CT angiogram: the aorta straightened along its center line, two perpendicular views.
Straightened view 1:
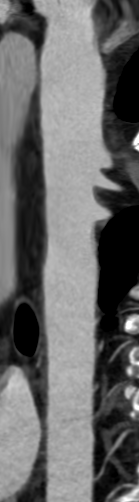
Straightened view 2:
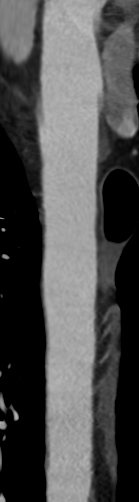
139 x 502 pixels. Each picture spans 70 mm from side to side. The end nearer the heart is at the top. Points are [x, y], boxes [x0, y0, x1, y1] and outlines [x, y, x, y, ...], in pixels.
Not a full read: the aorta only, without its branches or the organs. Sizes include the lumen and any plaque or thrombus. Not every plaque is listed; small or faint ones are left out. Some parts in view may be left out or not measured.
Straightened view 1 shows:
Aorta from the ascending part to the descending thoracic part [34, 0, 110, 501]: not aneurysmal, dissected or narrowed, greatest width here about 31 mm.
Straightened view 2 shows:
Aorta from the ascending part to the descending thoracic part [39, 0, 102, 501]: not aneurysmal, dissected or narrowed, up to about 30 mm wide on this picture. Non-calcified plaque or thrombus: [90, 499].
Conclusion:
No aneurysm, dissection or stenosis here. Atherosclerosis, with non-calcified plaque or thrombus.